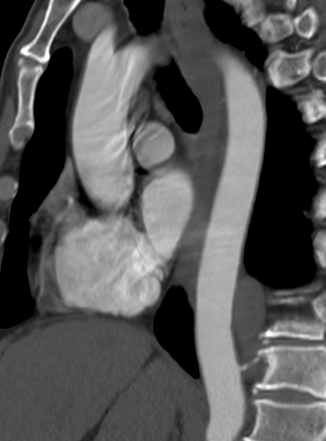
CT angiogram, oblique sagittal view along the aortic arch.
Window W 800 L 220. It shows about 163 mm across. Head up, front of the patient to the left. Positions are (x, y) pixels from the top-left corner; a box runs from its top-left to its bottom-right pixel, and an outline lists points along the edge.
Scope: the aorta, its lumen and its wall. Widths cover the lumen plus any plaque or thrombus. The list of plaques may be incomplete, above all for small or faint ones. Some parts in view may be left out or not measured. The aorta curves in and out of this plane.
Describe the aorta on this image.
Ascending aorta: (73, 37)-(145, 206)
- finding: normal
- size: greatest width here about 26 mm
Descending aorta: outline (230, 60) (246, 72) (252, 80) (260, 100) (263, 126) (259, 163) (241, 237) (230, 303) (231, 348) (238, 367) (242, 395) (241, 424) (230, 440) (208, 440) (211, 403) (199, 353) (197, 292) (205, 249) (205, 235) (212, 219) (229, 146) (230, 122) (226, 67)
- finding: normal
- size: up to about 18 mm wide on this picture